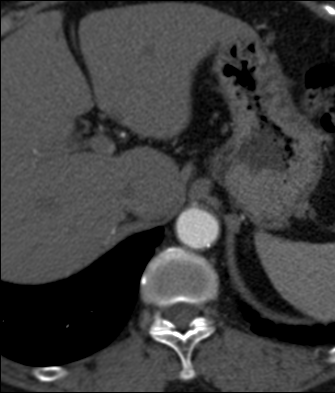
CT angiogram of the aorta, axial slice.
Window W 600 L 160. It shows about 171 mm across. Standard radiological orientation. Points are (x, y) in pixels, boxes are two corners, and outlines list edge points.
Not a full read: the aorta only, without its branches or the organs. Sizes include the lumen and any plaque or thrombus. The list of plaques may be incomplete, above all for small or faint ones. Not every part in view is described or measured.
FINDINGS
Aorta (178, 210)-(216, 247): single lumen, without aneurysm or stenosis, diameter about 20 mm.
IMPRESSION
No aneurysm, dissection or stenosis here.